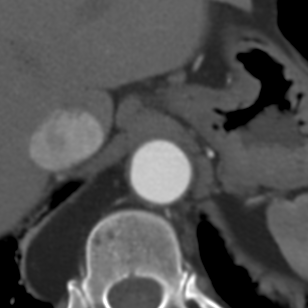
Axial CT angiography image of the aorta.
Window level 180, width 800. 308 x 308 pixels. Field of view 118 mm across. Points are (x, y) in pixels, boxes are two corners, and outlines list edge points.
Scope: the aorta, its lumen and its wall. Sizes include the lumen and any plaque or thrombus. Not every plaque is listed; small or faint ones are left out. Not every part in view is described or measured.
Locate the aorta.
Outline (151, 140) (172, 142) (190, 163) (190, 181) (185, 191) (167, 204) (141, 197) (126, 179) (126, 161) (130, 154).
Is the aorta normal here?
Not aneurysmal, dissected or narrowed.
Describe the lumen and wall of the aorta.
Contrast-filled lumen: near 400 HU.
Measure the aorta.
Measuring 25 by 24 mm.